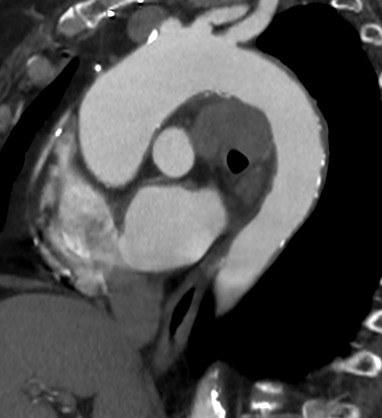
CT angiography, oblique sagittal view along the aortic arch.
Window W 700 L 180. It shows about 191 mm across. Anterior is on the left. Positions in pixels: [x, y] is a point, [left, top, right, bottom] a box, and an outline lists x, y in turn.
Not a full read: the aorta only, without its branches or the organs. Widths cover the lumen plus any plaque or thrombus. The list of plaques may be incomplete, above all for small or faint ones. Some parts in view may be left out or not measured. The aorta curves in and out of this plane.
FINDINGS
Aorta from the ascending part to the descending thoracic part [80, 25, 326, 296]: mildly dilated in the arch, greatest width here about 38 mm. Non-calcified plaque or thrombus: [323, 139]. Calcified plaque: [153, 36]; [282, 242]; [318, 181]; [322, 162].
Aorta from the descending thoracic part to the diaphragm [192, 386, 224, 417]: single lumen, without aneurysm or stenosis, only partly in this plane. Patent lumen: outline [203, 393, 205, 401, 213, 407, 219, 417, 192, 417, 195, 413, 195, 405, 200, 401]. Calcified plaque: [214, 394].
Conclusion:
Mild dilatation of the aortic arch. Atherosclerosis, with calcified and non-calcified wall material.